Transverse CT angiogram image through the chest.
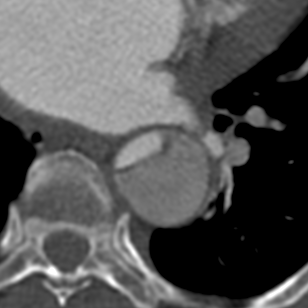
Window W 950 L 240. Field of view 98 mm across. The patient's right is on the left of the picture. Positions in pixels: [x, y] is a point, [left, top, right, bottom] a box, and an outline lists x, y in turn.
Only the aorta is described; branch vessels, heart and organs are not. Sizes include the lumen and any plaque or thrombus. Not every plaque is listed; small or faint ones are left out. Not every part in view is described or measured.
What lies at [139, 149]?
True lumen of the descending thoracic aorta.
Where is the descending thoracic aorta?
[115, 130, 207, 224].
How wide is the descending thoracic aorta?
Diameter about 30 mm.
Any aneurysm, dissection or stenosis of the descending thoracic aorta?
Dissection.
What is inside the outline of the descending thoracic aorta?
True lumen: [139, 149], along the right anterior wall. False lumen: [167, 189], about 190 HU.